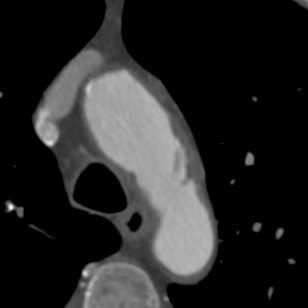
Transverse CT angiogram image through the upper chest.
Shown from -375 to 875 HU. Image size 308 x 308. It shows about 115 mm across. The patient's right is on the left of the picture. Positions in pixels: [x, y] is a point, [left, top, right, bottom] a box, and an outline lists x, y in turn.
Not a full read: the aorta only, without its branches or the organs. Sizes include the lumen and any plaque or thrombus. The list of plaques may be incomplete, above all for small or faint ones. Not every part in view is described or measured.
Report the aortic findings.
Aortic arch outline [101, 74, 127, 74, 136, 79, 183, 147, 185, 178, 196, 189, 197, 203, 210, 230, 210, 252, 195, 270, 173, 270, 161, 258, 157, 239, 164, 225, 162, 212, 92, 128, 83, 89]: not aneurysmal, dissected or narrowed, cut lengthwise, about 25 mm wide. Wall calcification: [88, 88].